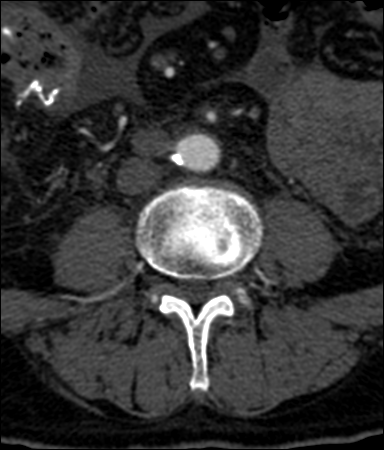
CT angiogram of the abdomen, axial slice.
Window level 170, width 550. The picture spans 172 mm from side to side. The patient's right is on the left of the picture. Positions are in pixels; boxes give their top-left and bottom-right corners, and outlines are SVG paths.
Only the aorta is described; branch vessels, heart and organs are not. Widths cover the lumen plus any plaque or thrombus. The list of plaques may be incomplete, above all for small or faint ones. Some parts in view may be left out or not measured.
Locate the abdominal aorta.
x1=170 y1=134 x2=219 y2=170.
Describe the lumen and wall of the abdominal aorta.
Lumen: near 260 HU. Wall calcification: (x=176, y=158), along the right wall.
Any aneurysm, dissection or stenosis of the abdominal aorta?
Single lumen, without aneurysm or stenosis.
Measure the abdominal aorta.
Short axis about 16 mm (oblique cut).